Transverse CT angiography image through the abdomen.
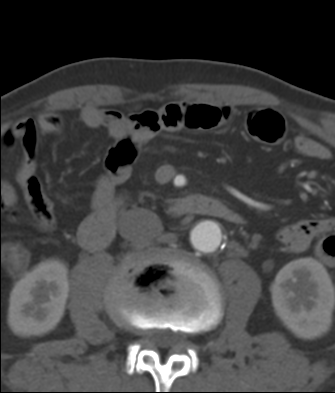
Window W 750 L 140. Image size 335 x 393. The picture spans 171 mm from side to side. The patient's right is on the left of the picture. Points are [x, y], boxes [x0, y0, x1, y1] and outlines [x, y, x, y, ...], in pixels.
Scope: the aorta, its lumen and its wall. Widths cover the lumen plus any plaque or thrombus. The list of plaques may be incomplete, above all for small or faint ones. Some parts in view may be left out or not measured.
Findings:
Abdominal aorta [190, 220, 226, 254]: single lumen, without aneurysm or stenosis, 19 x 18 mm. Contrast-filled lumen: [206, 236], near 280 HU. Calcified plaque: [223, 246], on the left posterior side.
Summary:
No aneurysm, dissection or stenosis here. Atherosclerosis, with calcified plaque.